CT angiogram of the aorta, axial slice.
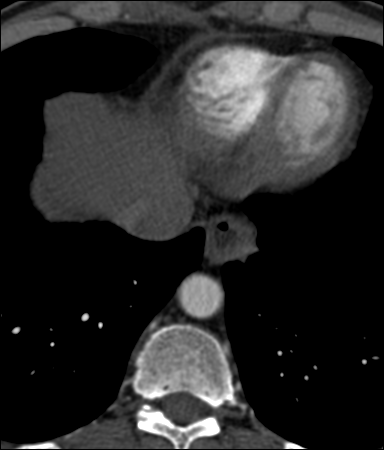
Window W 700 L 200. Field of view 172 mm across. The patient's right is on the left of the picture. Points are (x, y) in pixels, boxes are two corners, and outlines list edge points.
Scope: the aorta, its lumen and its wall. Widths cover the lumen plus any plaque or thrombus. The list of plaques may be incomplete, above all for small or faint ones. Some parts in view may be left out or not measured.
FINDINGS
Aorta (180, 275)-(221, 317): single lumen, without aneurysm or stenosis, diameter about 19 mm.
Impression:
No aneurysm, dissection or stenosis here.